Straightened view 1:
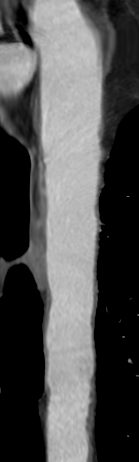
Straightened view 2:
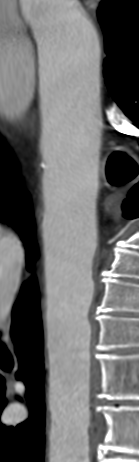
CT angiogram: the aorta straightened along its center line, two perpendicular views.
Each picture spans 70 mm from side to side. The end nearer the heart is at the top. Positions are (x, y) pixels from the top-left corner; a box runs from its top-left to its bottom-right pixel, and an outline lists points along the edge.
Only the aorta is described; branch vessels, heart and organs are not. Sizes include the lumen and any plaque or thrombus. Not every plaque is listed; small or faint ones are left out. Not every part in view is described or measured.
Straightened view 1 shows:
[{"segment": "aorta from the ascending part to the descending thoracic part", "location": "(34, 0)-(102, 461)", "finding": "not aneurysmal, dissected or narrowed", "size": "greatest width here about 30 mm", "non-calcified wall material": "outline (49, 291) (52, 298) (50, 311) (47, 313) (45, 307); outline (90, 374) (95, 377) (91, 409) (95, 423) (93, 432) (86, 430) (87, 405) (91, 399) (88, 396) (90, 388) (88, 375); (89, 457)"}]
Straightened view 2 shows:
[{"segment": "aorta from the ascending part to the descending thoracic part", "location": "(19, 0)-(101, 461)", "finding": "not aneurysmal, dissected or narrowed", "size": "greatest width here about 30 mm", "non-calcified wall material": "(48, 427); (91, 436)", "calcified plaque": "(43, 165)"}]
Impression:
No aneurysm, dissection or stenosis here. Atherosclerosis, with calcified and non-calcified wall material.